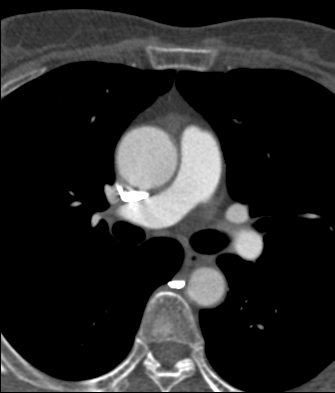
Transverse CT angiography image through the chest.
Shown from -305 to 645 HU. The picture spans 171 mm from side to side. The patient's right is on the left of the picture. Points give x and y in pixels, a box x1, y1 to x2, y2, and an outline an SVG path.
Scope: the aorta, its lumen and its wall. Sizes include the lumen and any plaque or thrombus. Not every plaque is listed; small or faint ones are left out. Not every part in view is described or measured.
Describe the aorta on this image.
Descending aorta x1=187 y1=269 x2=223 y2=304: not aneurysmal, dissected or narrowed, about 19 mm across.